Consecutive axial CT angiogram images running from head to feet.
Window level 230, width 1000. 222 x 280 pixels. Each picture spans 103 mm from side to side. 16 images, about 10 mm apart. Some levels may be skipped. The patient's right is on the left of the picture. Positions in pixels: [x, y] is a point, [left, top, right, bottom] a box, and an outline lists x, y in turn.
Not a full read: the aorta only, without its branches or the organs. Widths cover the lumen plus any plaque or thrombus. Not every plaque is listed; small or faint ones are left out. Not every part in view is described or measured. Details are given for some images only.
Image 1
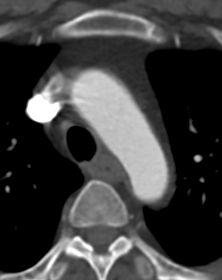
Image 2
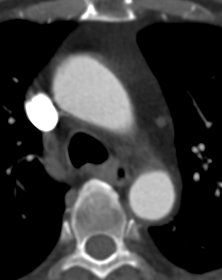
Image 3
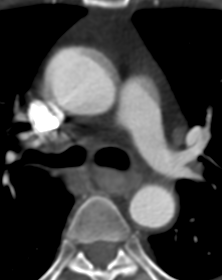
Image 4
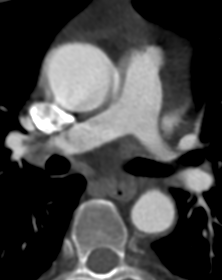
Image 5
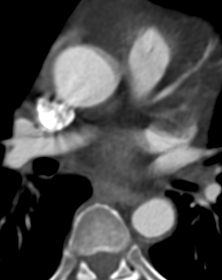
Image 2. Ascending aorta [54, 55, 132, 132]: not aneurysmal, dissected or narrowed, short axis about 28 mm (oblique cut). Descending aorta [130, 170, 174, 220]: single lumen, without aneurysm or stenosis, short axis about 21 mm (oblique cut).
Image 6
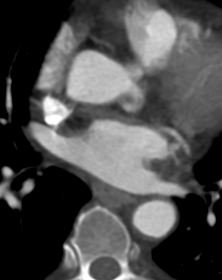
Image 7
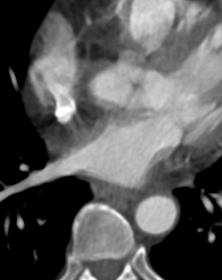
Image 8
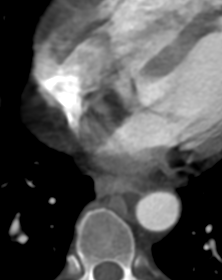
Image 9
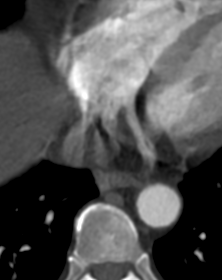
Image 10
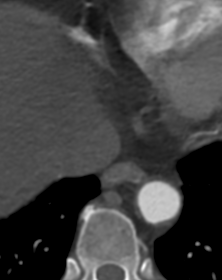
Image 6. Descending aorta [133, 200, 174, 237]: single lumen, without aneurysm or stenosis, 20 x 17 mm.
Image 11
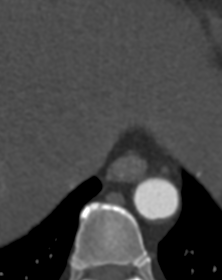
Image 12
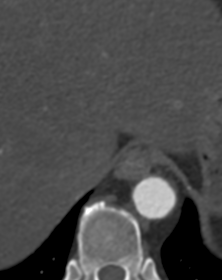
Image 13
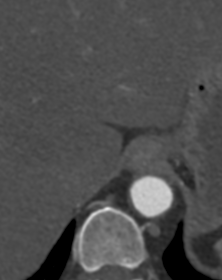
Image 12. Aorta [133, 177, 175, 218]: no aneurysm, dissection or stenosis, diameter about 20 mm.
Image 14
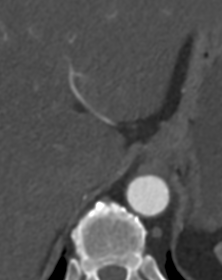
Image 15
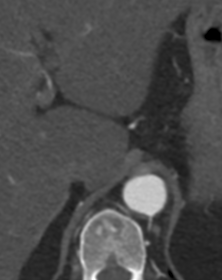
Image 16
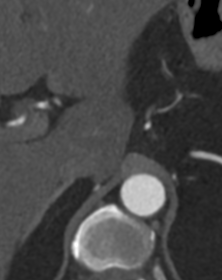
Image 15. Aorta [123, 175, 165, 215]: single lumen, without aneurysm or stenosis, measuring 20 by 19 mm.
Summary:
No aneurysm, dissection or stenosis on these images.